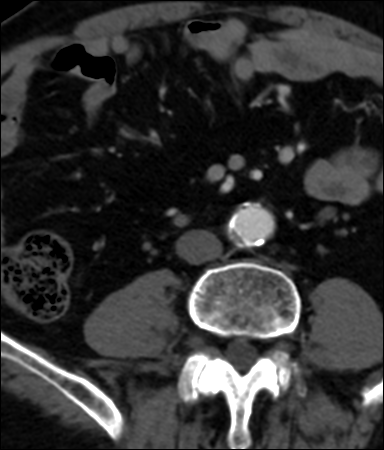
Transverse CT angiogram image through the abdomen.
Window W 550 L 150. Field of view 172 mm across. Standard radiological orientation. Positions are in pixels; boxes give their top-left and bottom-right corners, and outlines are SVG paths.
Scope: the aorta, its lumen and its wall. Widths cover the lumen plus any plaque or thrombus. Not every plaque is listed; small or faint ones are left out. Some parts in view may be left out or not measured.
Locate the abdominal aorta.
x1=228 y1=201 x2=273 y2=246.
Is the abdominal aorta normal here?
Single lumen, without aneurysm or stenosis.
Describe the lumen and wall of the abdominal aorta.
Patent lumen: about 250 HU. Wall calcification: (x=232, y=224), along the right wall; (x=248, y=243), on the posterior side; (x=259, y=242), along the left posterior wall.
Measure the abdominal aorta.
Measuring 21 by 19 mm.